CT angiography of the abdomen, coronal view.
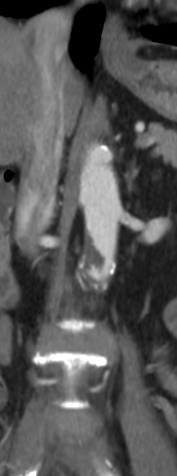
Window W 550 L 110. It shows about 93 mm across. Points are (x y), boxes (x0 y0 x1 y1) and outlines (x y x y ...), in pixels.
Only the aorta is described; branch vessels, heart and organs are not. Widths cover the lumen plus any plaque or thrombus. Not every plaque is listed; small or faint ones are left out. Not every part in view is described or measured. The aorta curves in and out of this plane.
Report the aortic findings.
Abdominal aorta outline (95 143 105 144 111 153 109 161 122 210 122 218 116 229 115 242 85 242 87 220 79 199 80 177 88 150): no aneurysm, dissection or stenosis, greatest width here about 20 mm. Non-calcified wall material: (89 238). Calcified plaque: (103 147).
Abdominal aorta outline (85 243 115 243 113 250 115 253 112 256 115 265 105 283 106 287 89 289 93 283 81 273 78 262 84 254): wall thickening from plaque or thrombus, without a tight stenosis, only partly in this plane. Patent lumen: outline (96 243 115 244 108 270 109 274 103 280 93 278 88 272 92 267 101 269 104 264 105 258 97 249), about 240 HU. Non-calcified wall material: (91 255); (102 284). Calcified plaque: (111 271).